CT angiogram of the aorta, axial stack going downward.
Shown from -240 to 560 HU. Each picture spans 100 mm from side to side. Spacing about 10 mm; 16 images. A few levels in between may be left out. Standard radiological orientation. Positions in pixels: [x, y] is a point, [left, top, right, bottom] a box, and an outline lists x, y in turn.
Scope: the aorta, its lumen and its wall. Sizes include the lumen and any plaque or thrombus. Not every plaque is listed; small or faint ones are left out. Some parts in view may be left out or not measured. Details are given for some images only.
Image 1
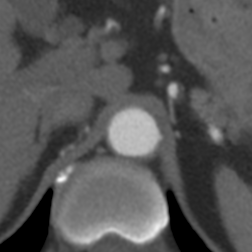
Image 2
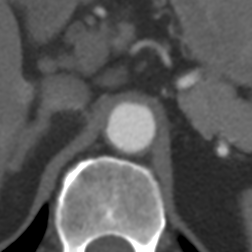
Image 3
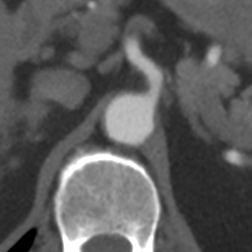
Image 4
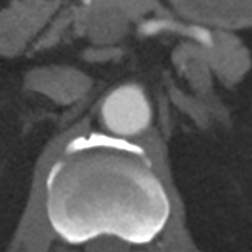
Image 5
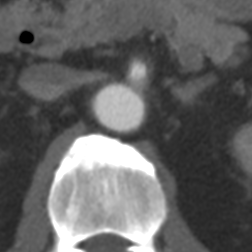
Image 2. Aorta [108, 105, 153, 149]: no aneurysm, dissection or stenosis, diameter about 18 mm.
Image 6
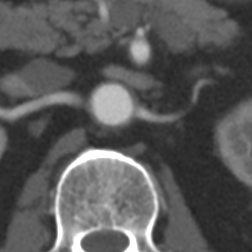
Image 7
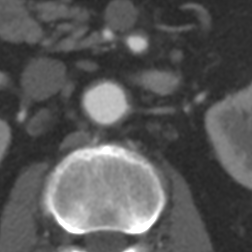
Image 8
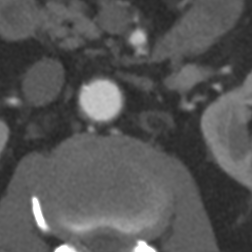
Image 7. Abdominal aorta [86, 85, 124, 122]: single lumen, without aneurysm or stenosis, about 15 mm across.
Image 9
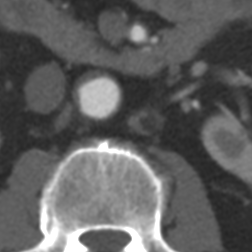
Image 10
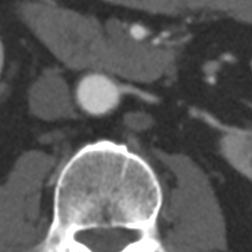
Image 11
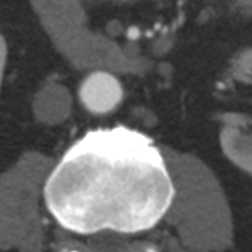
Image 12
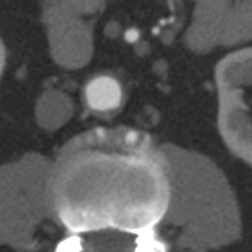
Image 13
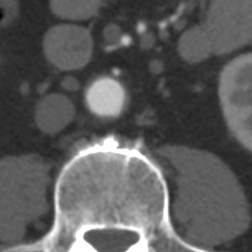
Image 13. Abdominal aorta [88, 80, 122, 114]: single lumen, without aneurysm or stenosis, 14 x 14 mm.
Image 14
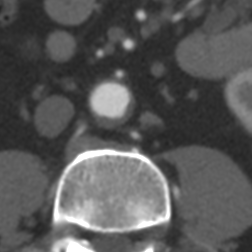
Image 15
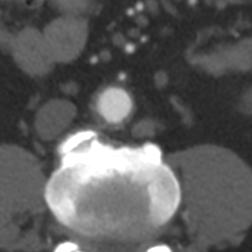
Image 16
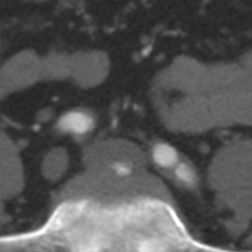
Image 16. Right iliac artery [78, 119]: no dissection or stenosis seen. Left iliac artery [156, 147, 173, 163]: single lumen, without aneurysm or stenosis, short axis about 7 mm (oblique cut).
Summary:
No aneurysm, dissection or stenosis on these images.